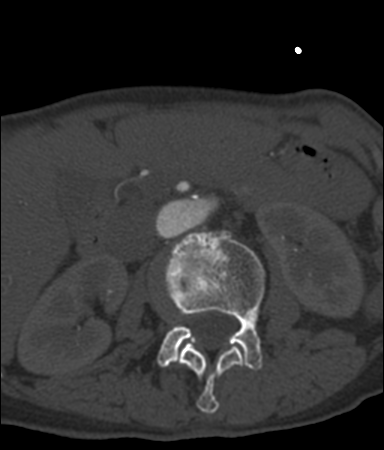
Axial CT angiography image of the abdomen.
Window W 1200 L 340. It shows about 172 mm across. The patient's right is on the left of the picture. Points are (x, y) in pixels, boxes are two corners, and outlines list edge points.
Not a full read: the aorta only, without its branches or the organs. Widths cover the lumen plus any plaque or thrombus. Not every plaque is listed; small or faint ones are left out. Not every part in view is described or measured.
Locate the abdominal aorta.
(156, 195)-(216, 237).
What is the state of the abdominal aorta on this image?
Not aneurysmal, dissected or narrowed.
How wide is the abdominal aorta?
Cut lengthwise, about 15 mm wide.
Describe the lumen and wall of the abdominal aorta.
Patent lumen: about 370 HU. Wall calcification: (195, 196).